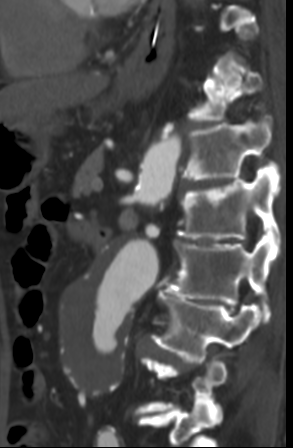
Sagittal CT angiography reformat of the abdominal aorta.
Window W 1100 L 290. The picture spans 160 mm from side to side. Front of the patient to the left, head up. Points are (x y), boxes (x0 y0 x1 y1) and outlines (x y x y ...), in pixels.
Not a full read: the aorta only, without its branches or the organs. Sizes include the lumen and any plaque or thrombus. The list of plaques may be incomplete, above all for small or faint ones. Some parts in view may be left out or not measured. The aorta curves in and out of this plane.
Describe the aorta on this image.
Abdominal aorta: (132 124 188 208)
- finding: not aneurysmal, dissected or narrowed
- size: cut off-center by this plane
- patent lumen: (158 171), about 520 HU
- non-calcified plaque or thrombus: (158 136); outline (174 124 180 125 178 130 186 133 185 137 188 141 185 144 186 151 177 173 175 167 180 154 180 141 172 134)
- wall calcification: (138 187); (166 130)
Abdominal aorta: (58 235 159 396)
- finding: aneurysmal dilatation
- size: greatest width here about 39 mm
- patent lumen: outline (137 240 148 242 156 254 156 276 151 286 132 302 116 327 113 333 115 346 110 350 103 351 97 347 93 335 100 285 121 249 129 242 136 242)
- non-calcified plaque or thrombus: (88 366), near 40 HU